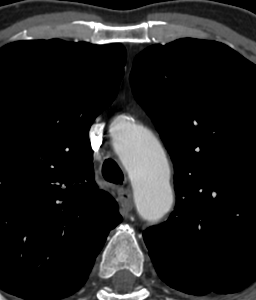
Axial CT angiography image of the upper chest.
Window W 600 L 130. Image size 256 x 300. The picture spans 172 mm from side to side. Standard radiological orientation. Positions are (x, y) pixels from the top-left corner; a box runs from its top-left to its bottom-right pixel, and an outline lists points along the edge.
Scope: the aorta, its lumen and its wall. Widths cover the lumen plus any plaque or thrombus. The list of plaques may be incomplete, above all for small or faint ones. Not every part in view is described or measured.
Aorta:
Aortic arch outline (119, 116) (131, 116) (136, 125) (141, 126) (151, 134) (164, 154) (168, 168) (168, 184) (171, 192) (171, 203) (168, 209) (156, 219) (145, 218) (139, 212) (135, 202) (134, 188) (128, 171) (114, 147) (111, 125): no aneurysm, dissection or stenosis, seen along its length, about 27 mm in width.
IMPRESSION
No aneurysm, dissection or stenosis here.